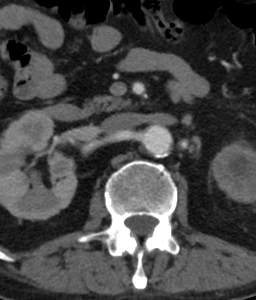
Axial CT angiography image of the abdomen.
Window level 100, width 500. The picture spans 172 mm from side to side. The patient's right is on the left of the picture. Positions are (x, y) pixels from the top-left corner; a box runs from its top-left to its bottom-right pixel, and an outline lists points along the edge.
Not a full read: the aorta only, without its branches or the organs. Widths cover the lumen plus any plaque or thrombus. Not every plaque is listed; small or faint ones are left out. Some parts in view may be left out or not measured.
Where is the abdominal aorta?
(143, 126)-(170, 157).
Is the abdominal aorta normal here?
Not aneurysmal, dissected or narrowed.
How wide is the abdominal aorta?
21 x 18 mm.
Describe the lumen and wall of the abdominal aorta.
Contrast-filled lumen: near 200 HU. Calcified plaque: (158, 155), on the posterior side.